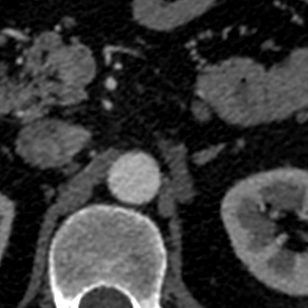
CT angiography of the aorta, axial slice.
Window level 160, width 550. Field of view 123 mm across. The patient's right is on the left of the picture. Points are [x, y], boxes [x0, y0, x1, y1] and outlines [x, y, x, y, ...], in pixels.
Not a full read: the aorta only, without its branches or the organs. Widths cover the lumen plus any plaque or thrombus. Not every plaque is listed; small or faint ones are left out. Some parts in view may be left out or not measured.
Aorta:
Aorta [109, 154, 159, 202]: unremarkable, diameter about 20 mm. Patent lumen: about 240 HU.
Conclusion:
Normal aorta here.